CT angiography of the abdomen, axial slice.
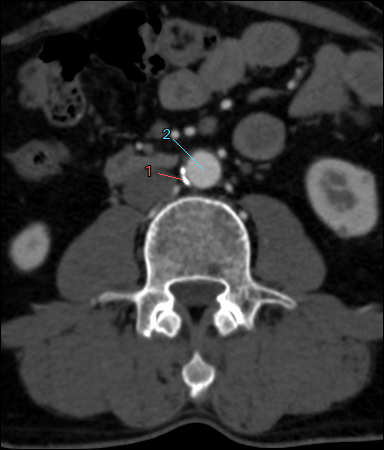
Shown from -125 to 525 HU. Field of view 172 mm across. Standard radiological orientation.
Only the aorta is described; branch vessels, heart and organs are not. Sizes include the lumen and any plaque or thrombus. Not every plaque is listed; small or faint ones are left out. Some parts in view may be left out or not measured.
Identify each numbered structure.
1. Calcified plaque in the abdominal aorta.
2. Contrast-filled lumen of the abdominal aorta.
No aneurysm, dissection or stenosis here. Atherosclerosis, with calcified plaque.